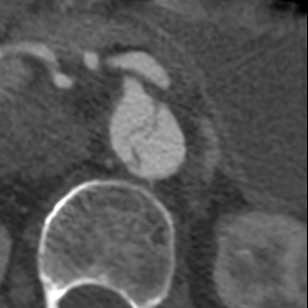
Axial CT angiogram image of the aorta.
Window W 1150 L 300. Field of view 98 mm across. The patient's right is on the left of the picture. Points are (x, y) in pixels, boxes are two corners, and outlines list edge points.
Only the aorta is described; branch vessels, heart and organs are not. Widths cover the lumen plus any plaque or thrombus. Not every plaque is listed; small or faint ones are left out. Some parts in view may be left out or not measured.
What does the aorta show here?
Aorta (108, 94)-(185, 180): dissection, about 22 mm wide, cut at a slant. True lumen: outline (124, 94) (148, 94) (154, 100) (154, 107) (149, 110) (152, 112) (149, 123) (137, 130) (136, 139) (130, 139) (126, 158) (121, 160) (110, 147) (108, 120) (114, 104), on the right anterior side, near 440 HU. False lumen: (158, 151), along the left posterior wall, about 440 HU.